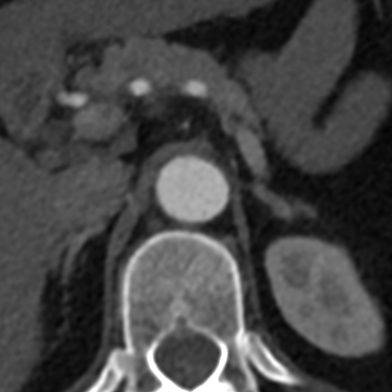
Axial CT angiogram image of the aorta.
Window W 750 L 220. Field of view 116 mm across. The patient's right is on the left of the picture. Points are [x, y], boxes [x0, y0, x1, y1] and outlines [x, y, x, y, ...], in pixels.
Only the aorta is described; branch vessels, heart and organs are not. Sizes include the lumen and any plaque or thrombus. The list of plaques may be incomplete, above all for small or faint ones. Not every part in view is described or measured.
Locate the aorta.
[158, 157, 227, 220].
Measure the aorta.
Diameter about 20 mm.
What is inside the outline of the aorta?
Lumen: about 340 HU.
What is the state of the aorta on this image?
Normal.